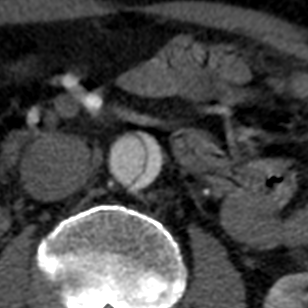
Transverse CT angiography image through the abdomen.
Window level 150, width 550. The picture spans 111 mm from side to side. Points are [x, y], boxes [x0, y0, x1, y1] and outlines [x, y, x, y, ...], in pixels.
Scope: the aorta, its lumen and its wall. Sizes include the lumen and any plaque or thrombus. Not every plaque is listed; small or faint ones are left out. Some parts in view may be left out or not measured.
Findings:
Abdominal aorta outline [140, 136, 148, 136, 159, 147, 159, 170, 142, 187, 130, 187, 112, 170, 112, 149, 123, 138]: dissection, with two lumens, about 18 mm across. True lumen: outline [129, 138, 140, 143, 144, 157, 140, 172, 125, 183, 112, 170, 112, 149, 122, 139], on the right side. False lumen: [153, 163], on the left side, about 240 HU.
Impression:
Dissection of the abdominal aorta.